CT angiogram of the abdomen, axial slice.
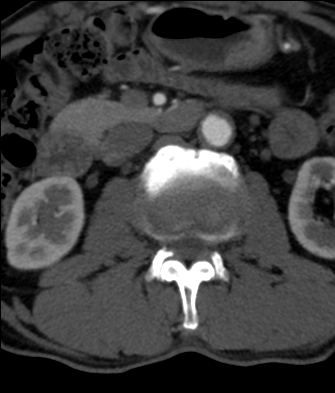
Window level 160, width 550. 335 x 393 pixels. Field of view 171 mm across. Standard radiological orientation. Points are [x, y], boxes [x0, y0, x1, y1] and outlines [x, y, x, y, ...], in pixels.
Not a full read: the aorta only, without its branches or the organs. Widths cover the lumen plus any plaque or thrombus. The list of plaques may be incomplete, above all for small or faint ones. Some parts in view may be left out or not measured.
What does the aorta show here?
Abdominal aorta outline [211, 110, 224, 111, 235, 123, 235, 134, 222, 147, 209, 146, 200, 139, 198, 134, 200, 118]: not aneurysmal, dissected or narrowed, measuring 20 by 19 mm. Lumen: [216, 131], near 260 HU. Non-calcified wall material: outline [211, 110, 222, 110, 227, 113, 235, 123, 235, 129, 232, 130, 224, 118, 210, 113], on the left anterior side, near 50 HU.